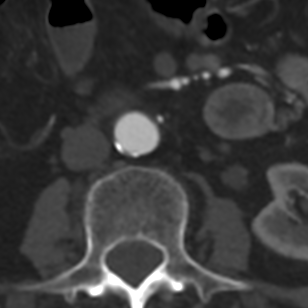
CT angiography of the abdomen, axial slice.
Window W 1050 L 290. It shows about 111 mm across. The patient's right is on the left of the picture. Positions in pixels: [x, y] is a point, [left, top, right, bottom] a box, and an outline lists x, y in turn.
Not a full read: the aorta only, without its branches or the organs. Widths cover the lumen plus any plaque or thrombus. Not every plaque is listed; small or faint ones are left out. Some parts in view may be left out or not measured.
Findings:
Abdominal aorta [114, 113, 157, 154]: no aneurysm, dissection or stenosis, diameter about 16 mm. Lumen: about 490 HU. Calcified plaque: [118, 146], on the right posterior side.
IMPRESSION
No aneurysm, dissection or stenosis here. Atherosclerosis, with calcified plaque.